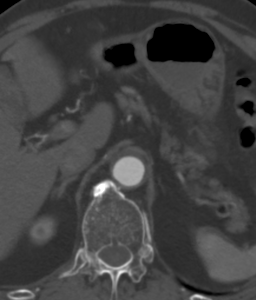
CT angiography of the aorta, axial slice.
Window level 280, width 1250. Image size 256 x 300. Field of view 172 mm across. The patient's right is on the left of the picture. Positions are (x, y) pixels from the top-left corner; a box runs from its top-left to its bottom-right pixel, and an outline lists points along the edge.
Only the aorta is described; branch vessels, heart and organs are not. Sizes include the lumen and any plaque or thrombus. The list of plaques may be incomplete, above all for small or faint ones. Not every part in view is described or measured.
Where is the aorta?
Outline (126, 156) (132, 156) (139, 159) (144, 167) (144, 172) (140, 181) (131, 186) (121, 184) (113, 176) (113, 167) (115, 163).
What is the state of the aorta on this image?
Single lumen, without aneurysm or stenosis.
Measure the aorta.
Diameter about 21 mm.
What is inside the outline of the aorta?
Contrast-filled lumen: near 480 HU.